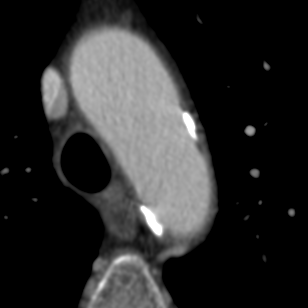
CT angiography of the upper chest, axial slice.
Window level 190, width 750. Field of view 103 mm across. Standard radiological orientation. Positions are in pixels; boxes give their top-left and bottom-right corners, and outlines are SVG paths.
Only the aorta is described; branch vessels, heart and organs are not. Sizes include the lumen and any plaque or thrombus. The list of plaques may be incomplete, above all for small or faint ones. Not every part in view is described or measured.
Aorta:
Aortic arch outline M105 31H121L139 39L166 72L178 106L194 120L196 151L206 168V215L196 229L155 233L145 223L139 211L141 195L135 181L74 94V54L85 41Z: single lumen, without aneurysm or stenosis, cut lengthwise, about 30 mm wide. Lumen: near 300 HU. Calcified plaque: (x=150, y=219); (x=190, y=125).
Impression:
No aneurysm, dissection or stenosis here. Atherosclerosis, with aortic wall calcification.